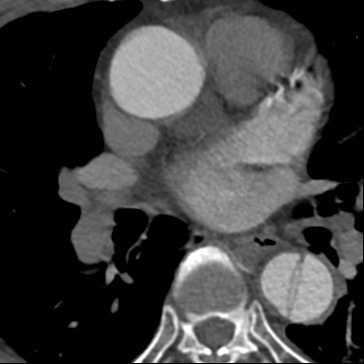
Transverse CT angiogram image through the chest.
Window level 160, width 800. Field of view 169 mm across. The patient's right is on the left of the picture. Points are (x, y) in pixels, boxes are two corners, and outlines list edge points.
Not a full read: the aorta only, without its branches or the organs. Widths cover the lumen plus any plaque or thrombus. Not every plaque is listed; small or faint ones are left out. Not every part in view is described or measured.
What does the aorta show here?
Ascending aorta (111, 27)-(201, 117): wider than usual, diameter about 42 mm. Patent lumen: near 300 HU.
Descending thoracic aorta (261, 254)-(331, 321): dissection, with two lumens, measuring 34 by 30 mm. True lumen: (277, 278), along the right wall. False lumen: outline (306, 256) (318, 260) (330, 275) (331, 298) (316, 317) (295, 321) (297, 292) (295, 284) (300, 282) (296, 281) (296, 277) (300, 276), on the left side, about 310 HU.
The ascending aorta is spared here and on the rest of the scan: Stanford type B.